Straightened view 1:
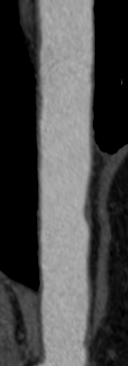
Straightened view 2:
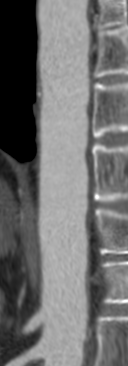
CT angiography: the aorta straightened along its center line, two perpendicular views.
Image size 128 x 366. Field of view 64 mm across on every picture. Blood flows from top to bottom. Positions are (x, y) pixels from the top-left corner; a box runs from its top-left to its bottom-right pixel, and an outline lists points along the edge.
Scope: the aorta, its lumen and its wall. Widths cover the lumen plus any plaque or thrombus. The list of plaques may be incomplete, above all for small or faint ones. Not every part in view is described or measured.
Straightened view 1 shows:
[{"segment": "aorta from the descending thoracic part to the diaphragm", "location": "(35, 0)-(94, 365)", "finding": "no aneurysm, dissection or stenosis", "size": "greatest width here about 28 mm", "non-calcified wall material": "(39, 101); (87, 212)"}]
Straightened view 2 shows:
[{"segment": "aorta from the descending thoracic part to the diaphragm", "location": "(36, 0)-(93, 365)", "finding": "no aneurysm, dissection or stenosis", "size": "greatest width here about 26 mm", "non-calcified wall material": "(38, 107); (87, 219)"}]
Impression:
No aneurysm, dissection or stenosis here. Atherosclerosis, with non-calcified plaque or thrombus.